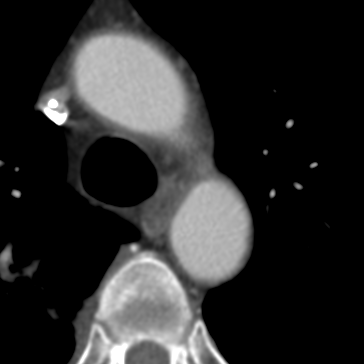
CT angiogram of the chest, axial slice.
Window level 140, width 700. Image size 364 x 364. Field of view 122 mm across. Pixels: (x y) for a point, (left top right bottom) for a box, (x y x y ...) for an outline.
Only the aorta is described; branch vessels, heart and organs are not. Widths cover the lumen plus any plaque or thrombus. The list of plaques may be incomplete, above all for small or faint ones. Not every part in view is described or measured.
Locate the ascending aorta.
(74 35 185 136).
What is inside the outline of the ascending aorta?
Lumen: about 290 HU.
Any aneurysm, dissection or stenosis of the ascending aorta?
Single lumen, without aneurysm or stenosis.
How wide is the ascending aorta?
About 28 mm wide, cut at a slant.
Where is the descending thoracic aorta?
(170 182 248 279).
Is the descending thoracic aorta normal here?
Single lumen, without aneurysm or stenosis.
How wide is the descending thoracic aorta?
Short axis about 26 mm (oblique cut).
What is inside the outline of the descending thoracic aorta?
Lumen: near 280 HU.